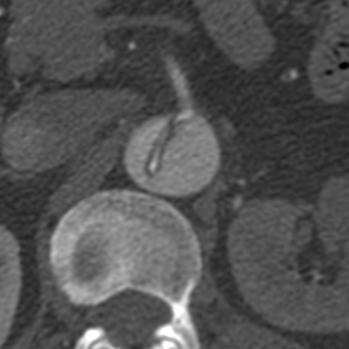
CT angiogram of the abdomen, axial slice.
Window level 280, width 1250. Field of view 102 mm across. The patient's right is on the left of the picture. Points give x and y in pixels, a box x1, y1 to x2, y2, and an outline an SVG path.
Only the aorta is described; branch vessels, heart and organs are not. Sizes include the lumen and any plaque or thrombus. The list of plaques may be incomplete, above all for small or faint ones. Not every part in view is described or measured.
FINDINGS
Abdominal aorta x1=124 y1=107 x2=219 y2=195: dissection, 28 x 25 mm. True lumen: outline M162 126L166 127V135L164 142L157 145L163 159L157 165L159 174L153 178L148 166Z, on the right side; (x=186, y=114), on the anterior side. False lumen: (x=191, y=161), around most of the circumference, about 290 HU.
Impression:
Dissection of the abdominal aorta.